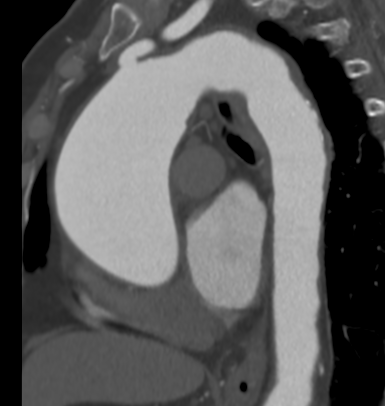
CT angiogram, oblique sagittal view along the aortic arch.
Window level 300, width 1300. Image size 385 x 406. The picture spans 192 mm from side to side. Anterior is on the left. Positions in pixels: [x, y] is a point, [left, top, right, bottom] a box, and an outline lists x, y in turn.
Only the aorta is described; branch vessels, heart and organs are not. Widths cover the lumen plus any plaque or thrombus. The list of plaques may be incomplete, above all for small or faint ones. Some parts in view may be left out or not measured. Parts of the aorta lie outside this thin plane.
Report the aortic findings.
Aorta from the ascending part to the descending thoracic part: outline [220, 24, 244, 26, 251, 38, 289, 54, 327, 133, 326, 185, 273, 185, 270, 154, 247, 99, 209, 89, 197, 99, 170, 159, 177, 257, 86, 257, 62, 227, 54, 191, 60, 151, 76, 118, 118, 61, 167, 56, 159, 51, 178, 51, 203, 28]
- finding: aneurysmal dilatation
- size: up to about 57 mm wide on this picture
- non-calcified wall material: [238, 29]; [294, 74]; [327, 147]
Aorta from the descending thoracic part to the diaphragm: [264, 186, 323, 405]
- finding: no aneurysm, dissection or stenosis
- size: greatest width here about 24 mm